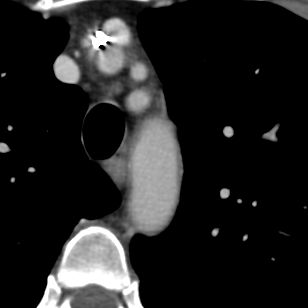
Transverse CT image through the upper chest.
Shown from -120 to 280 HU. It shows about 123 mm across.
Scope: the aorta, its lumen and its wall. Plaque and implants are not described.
The image passes through the aortic arch.
IMPRESSION
Venous phase. The aortic blood measures about 140 HU. No aneurysm or dissection.